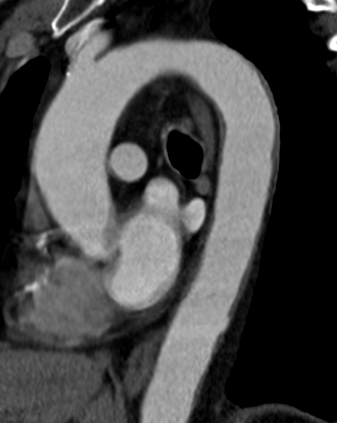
Oblique sagittal (candy-cane) CT angiography reformat of the thoracic aorta.
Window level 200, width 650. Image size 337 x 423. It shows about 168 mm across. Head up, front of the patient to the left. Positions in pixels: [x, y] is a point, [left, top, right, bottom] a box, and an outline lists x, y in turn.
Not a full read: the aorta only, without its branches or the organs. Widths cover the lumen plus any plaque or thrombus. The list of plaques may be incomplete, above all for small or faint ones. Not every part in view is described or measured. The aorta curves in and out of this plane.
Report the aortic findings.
[{"segment": "aorta from the ascending part to the diaphragm", "location": "[33, 40, 277, 422]", "finding": "borderline in width in the ascending part, below aneurysm size; no dissection or stenosis", "size": "up to about 36 mm wide on this picture", "non-calcified plaque or thrombus": "outline [201, 257, 203, 258, 202, 265, 195, 276, 192, 272]; outline [219, 113, 222, 114, 226, 128, 222, 148, 220, 147]; outline [274, 139, 277, 141, 277, 151, 276, 160, 272, 162, 271, 152]"}]